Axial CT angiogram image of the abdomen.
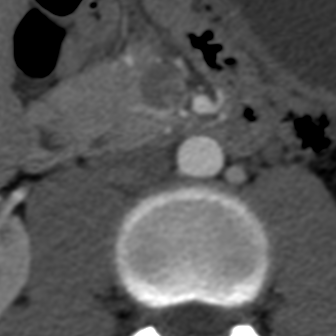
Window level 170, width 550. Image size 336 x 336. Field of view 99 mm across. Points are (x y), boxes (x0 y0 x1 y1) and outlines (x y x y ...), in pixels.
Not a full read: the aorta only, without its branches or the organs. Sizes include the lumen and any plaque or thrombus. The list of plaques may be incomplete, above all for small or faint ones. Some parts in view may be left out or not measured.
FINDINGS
Abdominal aorta outline (192 137 207 137 221 151 221 164 211 174 188 174 178 162 178 151): unremarkable, 13 x 11 mm.
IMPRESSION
Normal aorta here.